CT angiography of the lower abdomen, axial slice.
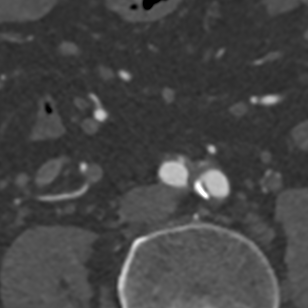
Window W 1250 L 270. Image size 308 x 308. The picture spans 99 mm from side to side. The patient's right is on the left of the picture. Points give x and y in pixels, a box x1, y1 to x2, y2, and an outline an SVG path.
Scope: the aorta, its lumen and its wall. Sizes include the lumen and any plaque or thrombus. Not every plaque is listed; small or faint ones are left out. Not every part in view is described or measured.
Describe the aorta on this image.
Right iliac artery (x=177, y=173): no dissection or stenosis seen.